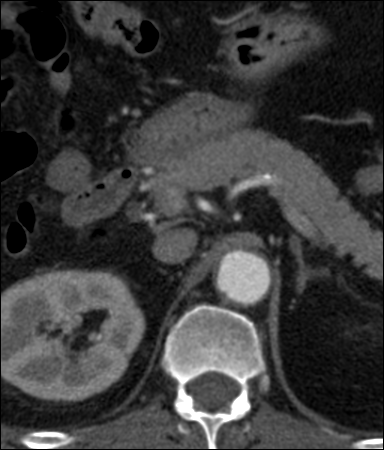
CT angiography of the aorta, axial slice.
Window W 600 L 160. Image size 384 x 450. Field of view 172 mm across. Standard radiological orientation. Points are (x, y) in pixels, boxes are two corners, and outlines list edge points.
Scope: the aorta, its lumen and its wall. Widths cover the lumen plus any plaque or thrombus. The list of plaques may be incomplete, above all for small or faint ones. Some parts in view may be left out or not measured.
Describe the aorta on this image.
[{"segment": "aorta", "location": "(213, 249)-(272, 303)", "finding": "not aneurysmal, dissected or narrowed", "size": "about 26 mm across", "contrast-filled lumen": "outline (237, 251) (254, 255) (266, 264) (269, 282) (266, 290) (252, 302) (229, 297) (218, 284) (221, 266) (227, 264) (231, 258) (235, 259) (233, 252), near 290 HU", "non-calcified plaque or thrombus": "(223, 294), on the right posterior side, about 80 HU"}]